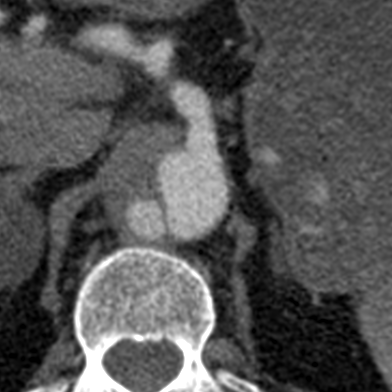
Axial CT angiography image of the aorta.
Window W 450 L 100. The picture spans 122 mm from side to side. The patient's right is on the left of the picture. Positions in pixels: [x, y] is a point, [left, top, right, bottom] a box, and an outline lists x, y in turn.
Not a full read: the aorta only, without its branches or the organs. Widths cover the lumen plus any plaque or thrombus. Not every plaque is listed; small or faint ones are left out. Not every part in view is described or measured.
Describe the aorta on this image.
Aorta: [110, 147, 226, 243]
- finding: dissection
- size: measuring 38 by 27 mm
- true lumen: [193, 189], on the left side, near 180 HU
- false lumen: outline [136, 201, 155, 201, 161, 209, 164, 230, 159, 236, 147, 238, 130, 227, 128, 209], on the right posterior side, near 150 HU
- non-calcified wall material: outline [139, 164, 157, 165, 157, 180, 161, 184, 157, 188, 165, 203, 162, 209, 155, 200, 136, 200, 127, 209, 129, 227, 146, 237, 146, 243, 128, 238, 110, 214, 110, 193, 115, 181, 128, 168], on the right side, near 40 HU